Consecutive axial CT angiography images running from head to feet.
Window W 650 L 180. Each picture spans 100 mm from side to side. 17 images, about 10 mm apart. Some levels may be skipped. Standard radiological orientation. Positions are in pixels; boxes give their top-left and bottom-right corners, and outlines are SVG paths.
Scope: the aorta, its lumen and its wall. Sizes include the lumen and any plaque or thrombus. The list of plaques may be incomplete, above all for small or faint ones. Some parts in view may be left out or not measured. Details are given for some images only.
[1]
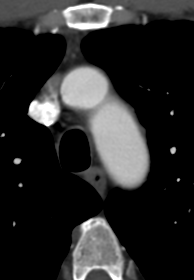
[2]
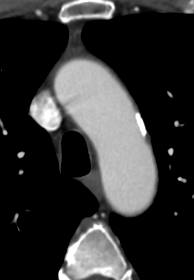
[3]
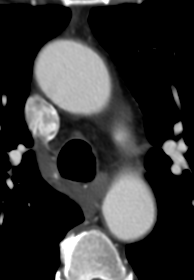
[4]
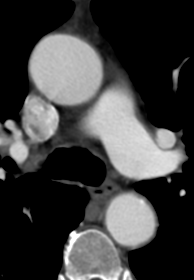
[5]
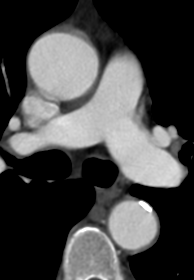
Image 3. Ascending aorta outline M61 41L74 42L90 50L101 61L106 71L109 90L105 101L96 110L83 112L64 108L42 90L37 77L39 58L50 45Z: no aneurysm, dissection or stenosis, about 32 mm wide, cut at a slant. Descending aorta outline M123 176L136 178L145 187L153 209L149 226L142 233L128 238H121L111 230L103 212L108 192Z: no aneurysm, dissection or stenosis, short axis about 25 mm (oblique cut).
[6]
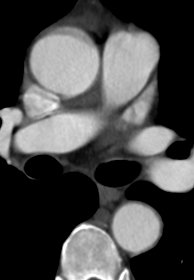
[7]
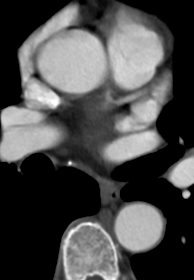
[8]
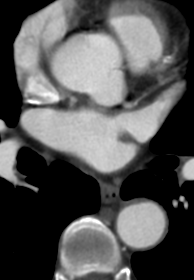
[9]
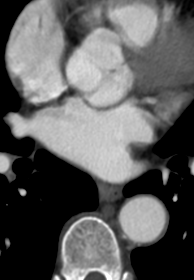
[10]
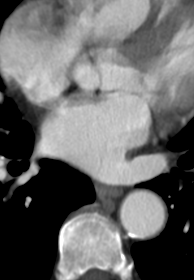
Image 6. Ascending aorta outline M64 31L77 32L85 36L97 53V70L93 79L82 91L76 93L54 91L46 87L34 74L31 66L35 45L40 40Z: single lumen, without aneurysm or stenosis, diameter about 33 mm. Descending aorta outline M132 205L148 209L158 222L155 238L139 250L124 247L117 240L113 230L117 213L124 206Z: not aneurysmal, dissected or narrowed, 24 x 23 mm.
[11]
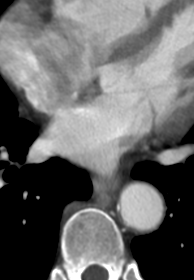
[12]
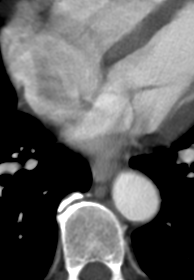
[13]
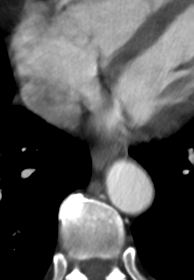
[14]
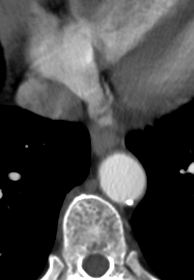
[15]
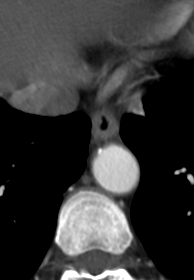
Image 12. Descending aorta outline M121 174L136 175L153 188L155 208L148 217L133 220L126 217L117 208L112 197V184Z: not aneurysmal, dissected or narrowed, short axis about 21 mm (oblique cut).
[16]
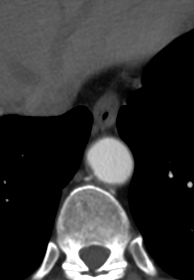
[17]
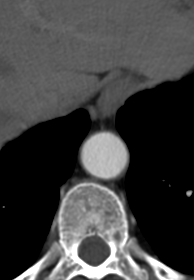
Image 17. Descending aorta outline M100 133H108L118 140L125 153L122 167L114 175L108 177L91 173L83 161L86 143Z: single lumen, without aneurysm or stenosis, diameter about 22 mm.
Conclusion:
Borderline calibre of the ascending aorta, seen on image 4. No dissection or stenosis on these images. Atherosclerosis, with calcified and non-calcified wall material.